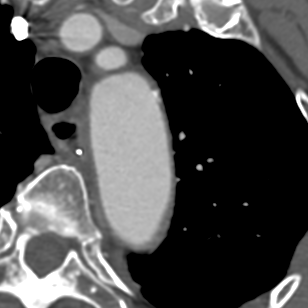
Axial CT angiography image of the upper chest.
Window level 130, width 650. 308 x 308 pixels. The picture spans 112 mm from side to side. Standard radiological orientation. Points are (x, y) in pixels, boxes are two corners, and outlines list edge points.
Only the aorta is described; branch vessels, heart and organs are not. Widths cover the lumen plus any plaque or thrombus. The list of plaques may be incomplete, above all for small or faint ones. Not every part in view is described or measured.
FINDINGS
Aortic arch (91, 76)-(169, 241): not aneurysmal, dissected or narrowed, seen along its length, about 26 mm in width.
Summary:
No aneurysm, dissection or stenosis here.